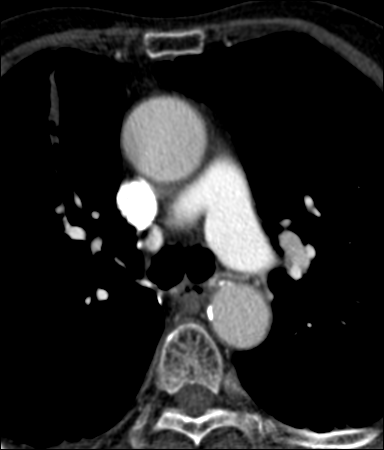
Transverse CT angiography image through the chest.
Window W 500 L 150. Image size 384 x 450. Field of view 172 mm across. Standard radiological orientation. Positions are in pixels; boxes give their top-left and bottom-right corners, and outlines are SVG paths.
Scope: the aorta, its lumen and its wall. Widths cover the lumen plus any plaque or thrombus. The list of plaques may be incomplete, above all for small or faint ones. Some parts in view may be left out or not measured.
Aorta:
Ascending aorta x1=125 y1=98 x2=204 y2=180: slightly wide (borderline), with no dissection or stenosis, measuring 38 by 36 mm. Patent lumen: near 240 HU.
Descending aorta x1=206 y1=282 x2=270 y2=347: no aneurysm, dissection or stenosis, about 29 mm across. Calcified plaque: (x=209, y=312), along the right wall.
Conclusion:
Borderline calibre of the ascending aorta. Atherosclerosis, with calcified plaque.